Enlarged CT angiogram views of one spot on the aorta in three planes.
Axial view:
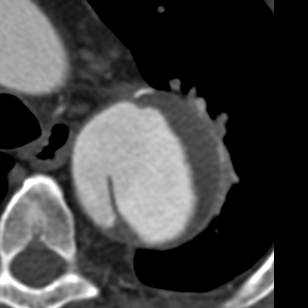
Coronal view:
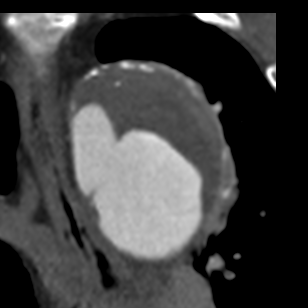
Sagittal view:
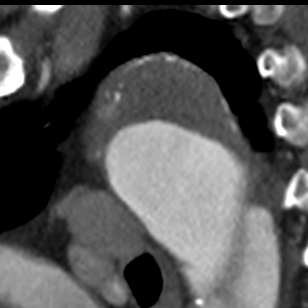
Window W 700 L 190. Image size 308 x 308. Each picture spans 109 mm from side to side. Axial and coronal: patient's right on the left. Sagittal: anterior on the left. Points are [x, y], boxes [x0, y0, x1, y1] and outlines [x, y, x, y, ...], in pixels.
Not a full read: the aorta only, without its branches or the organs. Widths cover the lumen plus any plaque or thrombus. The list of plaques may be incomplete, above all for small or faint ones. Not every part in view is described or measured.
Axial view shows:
Ascending aorta [0, 0, 66, 93]: single lumen, without dissection or stenosis; this cut does not show the true width, partly outside the picture. Patent lumen: near 290 HU.
Descending aorta [71, 98, 214, 245]: aneurysm with dissection, measuring 55 by 49 mm. True lumen: outline [110, 105, 113, 108, 104, 117, 98, 131, 98, 149, 112, 171, 108, 186, 112, 188, 110, 197, 115, 222, 111, 228, 102, 228, 78, 200, 71, 171, 71, 153, 80, 129], on the right side, about 320 HU. False lumen: outline [128, 100, 161, 108, 170, 117, 171, 124, 168, 125, 185, 147, 185, 161, 191, 168, 196, 196, 193, 216, 179, 237, 160, 245, 147, 245, 141, 241, 116, 215, 113, 171, 99, 149, 99, 131, 105, 117], about 360 HU. Non-calcified wall material: outline [162, 98, 174, 98, 197, 121, 214, 155, 214, 221, 205, 228, 196, 228, 190, 223, 198, 202, 194, 172, 171, 117, 159, 107], on the left side, about 40 HU.
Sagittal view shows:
Aorta from the arch to the descending thoracic part [98, 64, 280, 307]: dissected and aneurysmal, cut off-center by this plane. True lumen: [257, 262]. False lumen: [162, 171], about 340 HU. Non-calcified wall material: [170, 93].
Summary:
Aneurysm with dissection of the aortic arch and descending aorta. The ascending aorta is spared here and on the rest of the scan: Stanford type B.